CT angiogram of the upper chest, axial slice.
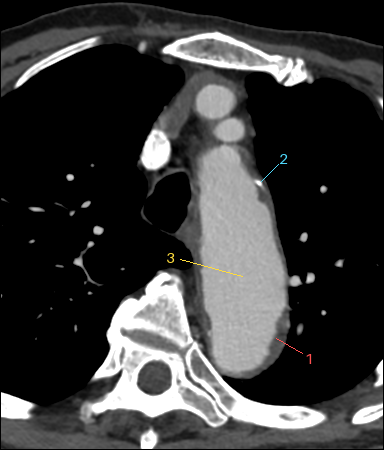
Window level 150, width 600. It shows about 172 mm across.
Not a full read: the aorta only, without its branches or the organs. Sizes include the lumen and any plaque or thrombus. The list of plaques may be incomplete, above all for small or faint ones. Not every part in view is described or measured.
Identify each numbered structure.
1. Non-calcified wall material in the aortic arch.
2. Wall calcification in the aortic arch.
3. Lumen of the aortic arch.
Mild dilatation of the aortic arch. Atherosclerosis, with calcified and non-calcified wall material.